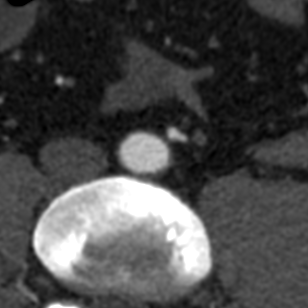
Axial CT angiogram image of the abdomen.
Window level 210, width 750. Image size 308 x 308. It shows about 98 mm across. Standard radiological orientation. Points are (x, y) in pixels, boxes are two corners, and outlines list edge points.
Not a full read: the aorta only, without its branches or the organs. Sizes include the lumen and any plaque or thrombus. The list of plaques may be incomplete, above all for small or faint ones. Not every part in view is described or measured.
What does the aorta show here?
Abdominal aorta: (121, 133)-(167, 170)
- finding: no aneurysm, dissection or stenosis
- size: about 12 mm wide, cut at a slant
- contrast-filled lumen: near 370 HU